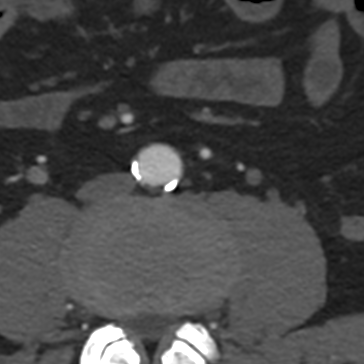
Transverse CT angiography image through the abdomen.
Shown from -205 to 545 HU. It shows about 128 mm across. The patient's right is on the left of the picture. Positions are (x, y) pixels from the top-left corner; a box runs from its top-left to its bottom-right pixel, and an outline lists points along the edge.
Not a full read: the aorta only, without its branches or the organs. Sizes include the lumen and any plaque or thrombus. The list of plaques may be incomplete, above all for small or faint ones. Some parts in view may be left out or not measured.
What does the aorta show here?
Abdominal aorta: (132, 148)-(179, 187)
- finding: no aneurysm, dissection or stenosis
- size: about 14 mm wide, cut at a slant
- contrast-filled lumen: outline (150, 148) (168, 148) (177, 157) (179, 175) (175, 179) (162, 183) (144, 180) (140, 156)
- calcified plaque: (134, 169), along the right wall; (171, 186), on the left posterior side